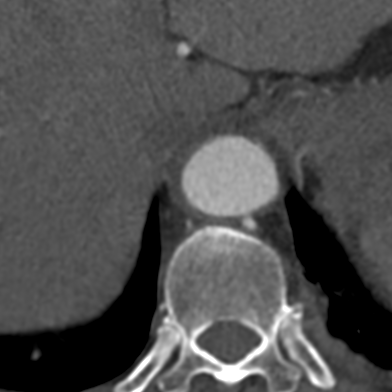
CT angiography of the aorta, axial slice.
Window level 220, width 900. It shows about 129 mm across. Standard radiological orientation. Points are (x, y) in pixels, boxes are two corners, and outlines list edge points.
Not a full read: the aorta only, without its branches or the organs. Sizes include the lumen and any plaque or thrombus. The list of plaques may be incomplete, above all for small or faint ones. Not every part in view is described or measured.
FINDINGS
Aorta (169, 136)-(276, 215): single lumen, without dissection or stenosis; this cut does not show the true width, short axis about 26 mm (oblique cut). Non-calcified plaque or thrombus: outline (199, 136) (211, 136) (212, 140) (205, 143) (183, 169) (181, 184) (194, 207) (193, 211) (188, 211) (171, 192) (169, 166) (173, 155) (188, 140), on the right side, about 30 HU.
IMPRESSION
No dissection or stenosis here. Atherosclerosis, with non-calcified plaque or thrombus.